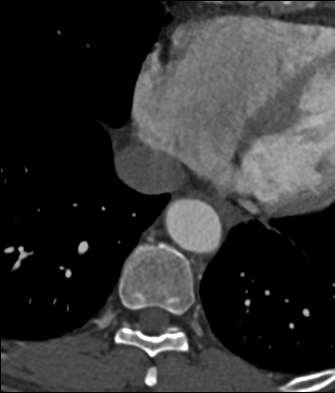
Axial CT angiography image of the aorta.
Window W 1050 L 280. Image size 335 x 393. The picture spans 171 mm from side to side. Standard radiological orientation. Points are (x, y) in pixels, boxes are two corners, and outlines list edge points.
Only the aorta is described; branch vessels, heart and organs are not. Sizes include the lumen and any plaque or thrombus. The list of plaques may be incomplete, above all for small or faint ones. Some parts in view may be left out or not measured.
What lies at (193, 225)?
Patent lumen of the aorta.
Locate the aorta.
Outline (184, 199) (205, 203) (218, 216) (219, 239) (213, 249) (202, 252) (193, 251) (184, 248) (172, 238) (166, 224) (166, 217) (169, 208) (175, 202).
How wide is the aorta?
About 25 mm wide, cut at a slant.
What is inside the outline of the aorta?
Patent lumen: about 390 HU.
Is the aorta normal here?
Not aneurysmal, dissected or narrowed.